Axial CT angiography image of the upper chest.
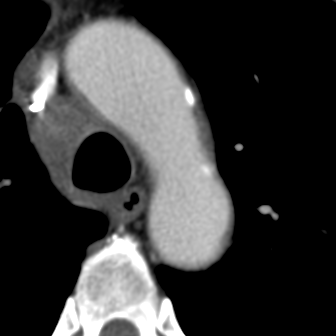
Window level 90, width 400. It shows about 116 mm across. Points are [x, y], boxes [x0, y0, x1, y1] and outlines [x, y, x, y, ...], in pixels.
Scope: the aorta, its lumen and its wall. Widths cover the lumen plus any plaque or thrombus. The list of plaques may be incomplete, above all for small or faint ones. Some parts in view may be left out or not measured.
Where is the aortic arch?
Outline [96, 22, 143, 26, 175, 52, 198, 94, 206, 112, 216, 170, 231, 195, 229, 240, 208, 263, 178, 265, 160, 253, 151, 234, 151, 204, 157, 191, 155, 170, 128, 130, 114, 122, 80, 85, 70, 79, 66, 68, 68, 46, 84, 28].
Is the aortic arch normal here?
No aneurysm, dissection or stenosis.
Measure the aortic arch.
Seen along its length, about 32 mm in width.
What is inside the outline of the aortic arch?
Lumen: near 170 HU. Non-calcified wall material: outline [163, 44, 175, 52, 187, 74, 187, 83, 180, 79, 172, 59, 162, 48]; outline [198, 105, 206, 112, 213, 161, 207, 160, 197, 137, 197, 125, 191, 110]. Calcified plaque: [189, 96].